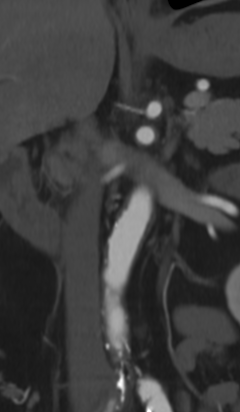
Coronal CT angiography reformat of the abdominal aorta.
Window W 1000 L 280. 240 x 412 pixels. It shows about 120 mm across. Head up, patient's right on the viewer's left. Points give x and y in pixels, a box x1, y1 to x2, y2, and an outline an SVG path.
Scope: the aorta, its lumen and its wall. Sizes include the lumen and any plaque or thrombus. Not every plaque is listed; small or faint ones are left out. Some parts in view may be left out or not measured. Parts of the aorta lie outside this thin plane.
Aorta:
Abdominal aorta outline M137 188L148 191L149 215L153 219L141 235L118 294V303L126 315L127 350L113 353L107 345V317L100 310L107 307L104 278L109 250L107 238Z: not aneurysmal, dissected or narrowed, greatest width here about 14 mm.
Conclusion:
No aneurysm, dissection or stenosis here.